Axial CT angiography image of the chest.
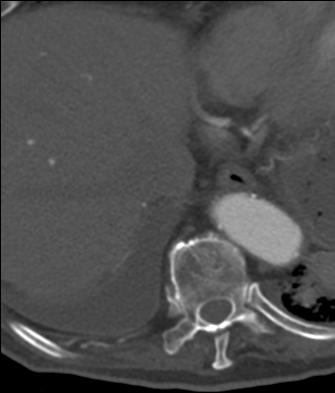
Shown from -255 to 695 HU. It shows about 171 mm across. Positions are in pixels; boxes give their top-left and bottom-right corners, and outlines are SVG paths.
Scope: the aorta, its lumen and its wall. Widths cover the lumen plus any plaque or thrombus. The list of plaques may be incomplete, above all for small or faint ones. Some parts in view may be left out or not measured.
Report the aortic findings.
Descending thoracic aorta x1=215 y1=194 x2=300 y2=262: single lumen, without aneurysm or stenosis, seen along its length, about 25 mm in width.